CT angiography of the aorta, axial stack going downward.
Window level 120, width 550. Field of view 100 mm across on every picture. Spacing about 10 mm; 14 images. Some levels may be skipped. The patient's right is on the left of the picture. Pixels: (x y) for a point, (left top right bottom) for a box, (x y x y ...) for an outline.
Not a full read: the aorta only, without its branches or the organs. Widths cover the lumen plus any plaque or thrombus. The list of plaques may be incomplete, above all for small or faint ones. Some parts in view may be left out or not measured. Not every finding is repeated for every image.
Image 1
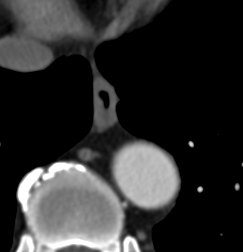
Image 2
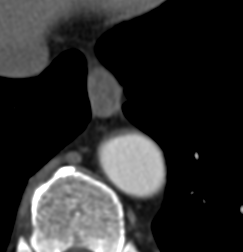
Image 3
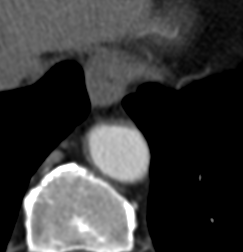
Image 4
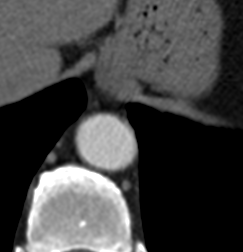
Image 3. Descending aorta outline (108 120 126 120 146 145 146 170 134 180 118 180 109 176 93 160 90 132 101 122): single lumen, without aneurysm or stenosis, about 22 mm wide, cut at a slant. Non-calcified plaque or thrombus: (121 123), on the anterior side.
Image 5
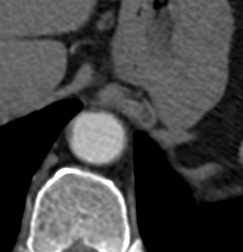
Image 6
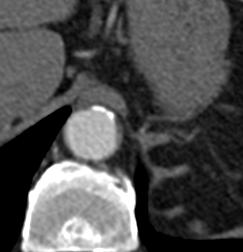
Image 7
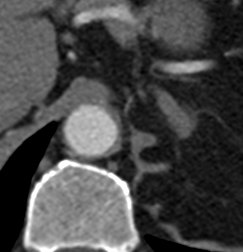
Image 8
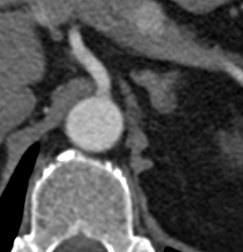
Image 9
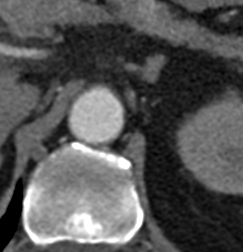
Image 7. Aorta outline (97 99 103 99 115 116 117 135 100 154 78 154 65 136 65 126 69 117 80 106): not aneurysmal, dissected or narrowed, 24 x 20 mm.
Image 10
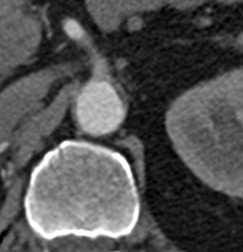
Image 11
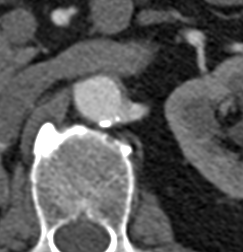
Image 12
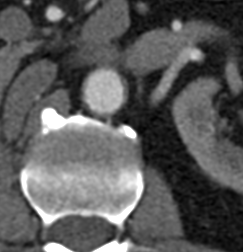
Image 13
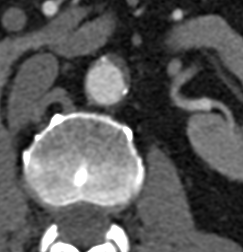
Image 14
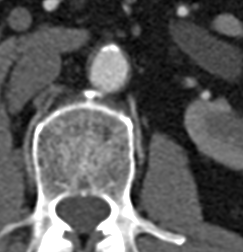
Image 12. Aorta outline (100 70 110 70 122 85 122 102 112 111 95 111 85 101 88 78): single lumen, without aneurysm or stenosis, measuring 18 by 16 mm.
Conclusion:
No aneurysm, dissection or stenosis on these images. Atherosclerosis, with calcified and non-calcified wall material.